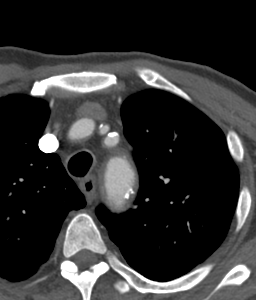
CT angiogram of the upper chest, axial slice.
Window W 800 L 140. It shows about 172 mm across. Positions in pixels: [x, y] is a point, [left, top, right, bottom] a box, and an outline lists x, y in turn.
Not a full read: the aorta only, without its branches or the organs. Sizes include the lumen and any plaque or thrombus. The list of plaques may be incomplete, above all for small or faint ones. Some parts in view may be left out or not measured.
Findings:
Aortic arch [105, 158, 133, 204]: no aneurysm, dissection or stenosis, short axis about 19 mm (oblique cut). Patent lumen: near 300 HU. Calcified plaque: [126, 196], on the left posterior side; [130, 189], along the left posterior wall.
Conclusion:
No aneurysm, dissection or stenosis here. Calcified plaque.